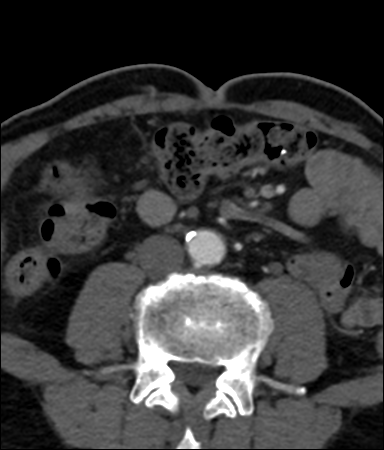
Axial CT angiography image of the abdomen.
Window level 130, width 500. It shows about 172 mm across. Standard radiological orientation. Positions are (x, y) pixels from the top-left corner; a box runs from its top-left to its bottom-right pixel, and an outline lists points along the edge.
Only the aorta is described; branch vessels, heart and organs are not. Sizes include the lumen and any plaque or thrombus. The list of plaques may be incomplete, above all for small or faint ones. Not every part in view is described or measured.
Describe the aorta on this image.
Abdominal aorta: (183, 227)-(222, 263)
- finding: not aneurysmal, dissected or narrowed
- size: about 17 mm across
- patent lumen: outline (198, 231) (209, 231) (221, 242) (222, 254) (217, 261) (200, 263) (189, 252) (189, 243) (197, 237), near 230 HU
- wall calcification: (190, 235), on the right anterior side